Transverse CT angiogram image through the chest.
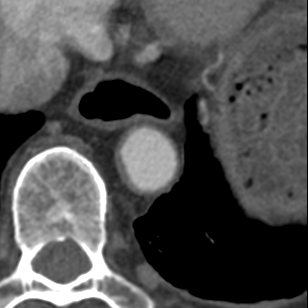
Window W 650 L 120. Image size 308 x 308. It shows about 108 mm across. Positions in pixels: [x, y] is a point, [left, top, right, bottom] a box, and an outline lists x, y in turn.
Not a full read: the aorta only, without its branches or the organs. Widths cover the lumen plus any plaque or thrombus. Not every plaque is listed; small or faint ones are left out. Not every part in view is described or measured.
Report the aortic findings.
[{"segment": "descending thoracic aorta", "location": "[123, 131, 173, 187]", "finding": "no aneurysm, dissection or stenosis", "size": "21 x 17 mm"}]